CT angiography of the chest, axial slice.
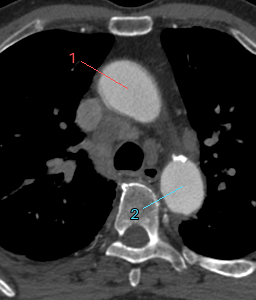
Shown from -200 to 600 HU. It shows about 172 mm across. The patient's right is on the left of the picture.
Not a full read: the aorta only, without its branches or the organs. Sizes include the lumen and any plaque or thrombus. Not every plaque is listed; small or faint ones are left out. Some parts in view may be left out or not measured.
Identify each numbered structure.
1. Lumen of the ascending aorta.
2. Lumen of the descending thoracic aorta.
No aneurysm, dissection or stenosis here.